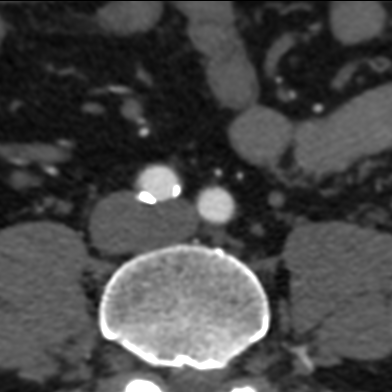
Transverse CT angiogram image through the lower abdomen.
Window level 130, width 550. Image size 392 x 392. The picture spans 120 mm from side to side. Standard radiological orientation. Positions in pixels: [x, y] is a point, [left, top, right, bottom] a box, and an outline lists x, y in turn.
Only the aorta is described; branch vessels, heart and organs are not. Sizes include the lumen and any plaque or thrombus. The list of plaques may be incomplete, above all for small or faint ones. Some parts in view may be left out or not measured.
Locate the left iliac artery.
[198, 190, 232, 222].
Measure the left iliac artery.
Diameter about 10 mm.
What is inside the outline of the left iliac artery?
Patent lumen: about 280 HU.
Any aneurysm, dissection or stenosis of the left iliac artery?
Not aneurysmal, dissected or narrowed.